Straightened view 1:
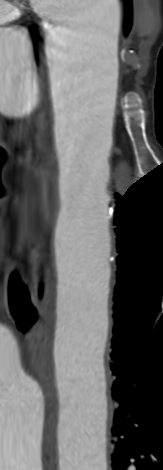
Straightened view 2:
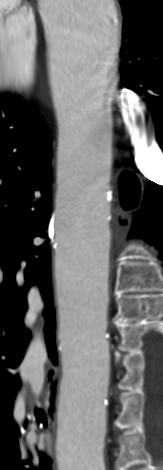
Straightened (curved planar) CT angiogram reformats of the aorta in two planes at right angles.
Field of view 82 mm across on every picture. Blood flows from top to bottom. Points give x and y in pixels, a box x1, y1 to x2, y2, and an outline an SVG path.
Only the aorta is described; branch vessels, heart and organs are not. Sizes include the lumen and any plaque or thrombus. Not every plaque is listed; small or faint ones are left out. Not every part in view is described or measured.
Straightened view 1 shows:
Aorta from the ascending part to the descending thoracic part x1=31 y1=0 x2=118 y2=469: no dissection or stenosis seen; the true width is hard to judge on this cut, greatest width here about 34 mm. Non-calcified wall material: outline M57 451L59 452V469H54L51 454Z; outline M107 340L111 345L108 369L105 370L103 355Z; (x=107, y=450). Wall calcification: (x=111, y=210).
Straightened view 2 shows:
Aorta from the ascending part to the descending thoracic part x1=39 y1=0 x2=119 y2=469: single lumen, without dissection or stenosis; this cut does not show the true width, up to about 34 mm wide on this picture. Non-calcified wall material: (x=59, y=365); (x=106, y=453). Wall calcification: (x=51, y=233); (x=105, y=402); (x=109, y=197).
Conclusion:
No dissection or stenosis here. Atherosclerosis, with calcified and non-calcified wall material.